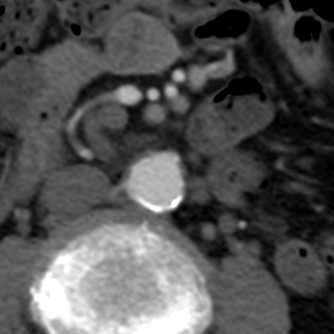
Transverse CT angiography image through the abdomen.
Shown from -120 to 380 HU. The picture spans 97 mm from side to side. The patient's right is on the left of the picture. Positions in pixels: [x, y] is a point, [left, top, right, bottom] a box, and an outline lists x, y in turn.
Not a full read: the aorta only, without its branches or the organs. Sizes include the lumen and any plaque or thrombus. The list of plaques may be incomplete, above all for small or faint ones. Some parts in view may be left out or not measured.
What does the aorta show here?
[{"segment": "abdominal aorta", "location": "[124, 153, 187, 214]", "finding": "not aneurysmal, dissected or narrowed", "size": "measuring 20 by 18 mm", "contrast-filled lumen": "outline [154, 153, 177, 164, 183, 181, 183, 193, 163, 210, 160, 205, 144, 208, 124, 188, 131, 167]", "wall calcification": "[153, 207], on the posterior side; [174, 203], on the left posterior side"}]